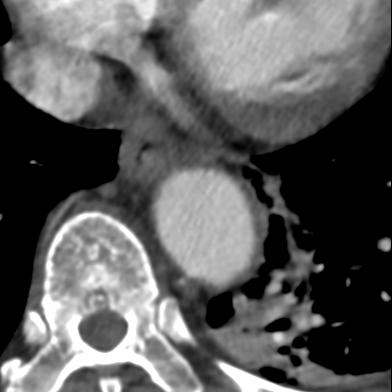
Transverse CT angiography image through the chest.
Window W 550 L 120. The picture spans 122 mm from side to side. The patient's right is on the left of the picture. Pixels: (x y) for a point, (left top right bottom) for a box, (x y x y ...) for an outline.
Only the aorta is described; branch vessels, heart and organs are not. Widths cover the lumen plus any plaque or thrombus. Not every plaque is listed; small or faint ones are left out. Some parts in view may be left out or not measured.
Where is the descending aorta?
(155 166 264 288).
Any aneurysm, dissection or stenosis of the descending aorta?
Wider than usual; no dissection or stenosis.
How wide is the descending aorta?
Short axis about 32 mm (oblique cut).
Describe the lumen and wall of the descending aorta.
Contrast-filled lumen: near 240 HU. Non-calcified wall material: (259 224), along the left anterior wall, near 30 HU.